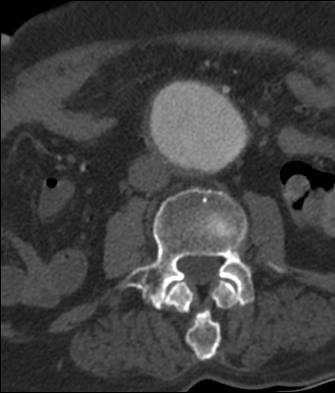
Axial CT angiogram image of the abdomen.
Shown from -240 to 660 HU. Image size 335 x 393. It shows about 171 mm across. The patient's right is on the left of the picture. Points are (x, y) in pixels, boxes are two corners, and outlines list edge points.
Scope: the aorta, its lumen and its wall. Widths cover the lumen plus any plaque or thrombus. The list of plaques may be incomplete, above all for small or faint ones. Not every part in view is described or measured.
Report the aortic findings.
Abdominal aorta: (143, 81)-(248, 176)
- finding: aneurysmal dilatation
- size: short axis about 48 mm (oblique cut)
- patent lumen: near 250 HU
- non-calcified wall material: outline (150, 102) (152, 103) (150, 135) (158, 150) (174, 165) (185, 169) (197, 169) (201, 173) (205, 172) (206, 175) (180, 175) (166, 168) (149, 151) (145, 144) (147, 139) (143, 137) (143, 115), on the right posterior side